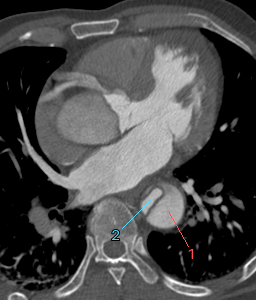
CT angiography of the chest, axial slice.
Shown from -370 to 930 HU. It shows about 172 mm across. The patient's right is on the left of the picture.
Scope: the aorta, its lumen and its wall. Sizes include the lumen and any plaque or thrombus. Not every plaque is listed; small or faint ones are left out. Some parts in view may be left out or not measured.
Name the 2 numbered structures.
1. False lumen of the descending thoracic aorta.
2. True lumen of the descending thoracic aorta.
Dissection of the descending thoracic aorta.